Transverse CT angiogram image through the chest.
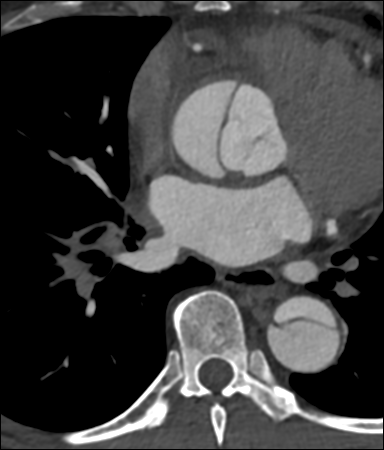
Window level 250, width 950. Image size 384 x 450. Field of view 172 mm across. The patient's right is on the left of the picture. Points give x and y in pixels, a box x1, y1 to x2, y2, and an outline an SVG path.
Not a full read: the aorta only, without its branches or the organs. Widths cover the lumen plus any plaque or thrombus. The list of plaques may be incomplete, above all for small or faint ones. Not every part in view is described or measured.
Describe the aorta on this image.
Proximal ascending aorta outline M225 81L260 90L269 99L276 126L285 144L284 158L274 168L254 174L229 168L219 176H210L190 165L179 154L174 144L173 132L176 115L183 102L197 90Z: dissection, short axis about 42 mm (oblique cut). True lumen: (x=251, y=114), along the left wall, near 400 HU. False lumen: outline M214 83L228 84L230 92L224 96L215 141L206 150L217 167L215 173L211 174L209 167H200L197 157L191 161L179 154L174 144L173 132L176 115L183 102L197 90Z, on the right side, near 390 HU.
Descending thoracic aorta outline M294 297H309L323 303L333 316L338 333V345L332 359L326 365L312 371L292 369L282 363L273 353L269 341V330L275 319L276 309Z: dissection, with two lumens, about 32 mm across. True lumen: (x=302, y=307), on the anterior side, near 400 HU. False lumen: outline M313 320L330 324L338 333L335 354L320 368L308 371L292 369L273 353L269 341L270 327L282 329L285 324Z, along the posterior wall, about 350 HU.
The ascending aorta is involved: Stanford type A.